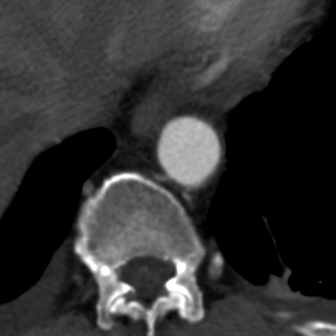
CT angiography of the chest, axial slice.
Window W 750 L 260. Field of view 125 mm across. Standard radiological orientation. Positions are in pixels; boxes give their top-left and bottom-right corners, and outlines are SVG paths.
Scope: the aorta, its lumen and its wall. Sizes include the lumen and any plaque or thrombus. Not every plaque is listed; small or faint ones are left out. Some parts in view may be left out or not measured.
Findings:
Descending aorta x1=158 y1=118 x2=218 y2=185: single lumen, without aneurysm or stenosis, measuring 25 by 23 mm.
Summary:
No aneurysm, dissection or stenosis here.